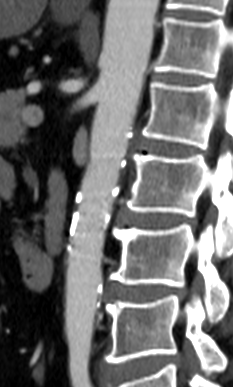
CT angiography of the abdomen, sagittal view.
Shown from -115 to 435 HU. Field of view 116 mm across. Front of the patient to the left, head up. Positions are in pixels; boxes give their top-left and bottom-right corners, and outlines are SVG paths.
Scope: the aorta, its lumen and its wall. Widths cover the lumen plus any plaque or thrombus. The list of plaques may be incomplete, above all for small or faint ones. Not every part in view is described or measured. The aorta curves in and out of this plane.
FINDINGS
Aorta from the descending thoracic part to the abdominal part outline M111 0H157L132 134L116 173L119 193L101 239L100 309L92 315L88 344H70L66 251L73 213L80 208L78 191L92 163L99 103L90 96L103 70Z: no aneurysm, dissection or stenosis, greatest width here about 22 mm. Calcified plaque: (x=69, y=248); (x=74, y=222); (x=78, y=198); (x=100, y=288); (x=115, y=192); (x=130, y=135).
Left iliac artery outline M70 345H88L85 358L87 386H79L73 381L70 370L72 363Z: not aneurysmal, dissected or narrowed.
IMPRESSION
No aneurysm, dissection or stenosis here. Atherosclerosis, with aortic wall calcification.